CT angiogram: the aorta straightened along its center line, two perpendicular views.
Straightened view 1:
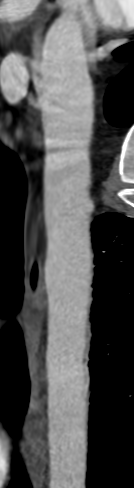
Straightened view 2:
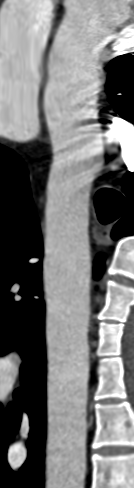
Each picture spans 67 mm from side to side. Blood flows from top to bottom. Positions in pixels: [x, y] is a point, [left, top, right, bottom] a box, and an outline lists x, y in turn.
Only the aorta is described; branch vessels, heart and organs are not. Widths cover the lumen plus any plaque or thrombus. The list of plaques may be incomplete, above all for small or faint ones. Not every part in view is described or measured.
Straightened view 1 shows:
Aorta from the ascending part to the descending thoracic part [33, 0, 104, 487]: not aneurysmal, dissected or narrowed, greatest width here about 28 mm.
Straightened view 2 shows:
Aorta from the ascending part to the descending thoracic part [43, 0, 106, 487]: unremarkable, greatest width here about 27 mm.
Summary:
No aneurysm, dissection or stenosis here.